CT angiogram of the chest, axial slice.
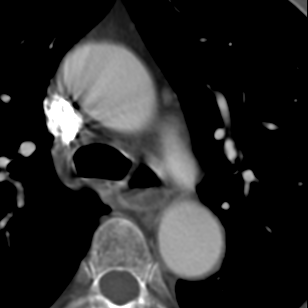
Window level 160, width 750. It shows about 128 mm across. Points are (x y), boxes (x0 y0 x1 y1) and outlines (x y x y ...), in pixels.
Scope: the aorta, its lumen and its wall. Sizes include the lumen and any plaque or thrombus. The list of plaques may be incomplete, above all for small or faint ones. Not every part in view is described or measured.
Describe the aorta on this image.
Ascending aorta outline (84 45 118 47 130 53 142 66 149 80 152 102 150 114 139 127 111 127 87 109 64 84 66 60): no aneurysm, dissection or stenosis, about 29 mm wide, cut at a slant. Patent lumen: near 250 HU.
Descending thoracic aorta outline (180 204 201 208 215 222 220 233 218 256 200 274 176 272 161 254 159 227 166 212): no aneurysm, dissection or stenosis, about 26 mm wide, cut at a slant.